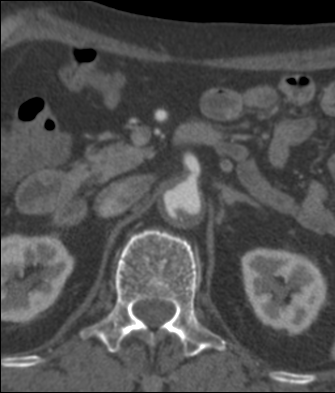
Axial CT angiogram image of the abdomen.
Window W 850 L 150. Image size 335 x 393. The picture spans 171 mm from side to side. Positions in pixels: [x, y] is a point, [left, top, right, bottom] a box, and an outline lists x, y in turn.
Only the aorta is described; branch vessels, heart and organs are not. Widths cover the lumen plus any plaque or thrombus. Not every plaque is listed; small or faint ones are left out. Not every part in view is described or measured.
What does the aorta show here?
Abdominal aorta [157, 178, 203, 224]: not aneurysmal, dissected or narrowed, about 25 mm across. Contrast-filled lumen: [184, 196], near 320 HU. Non-calcified plaque or thrombus: outline [171, 179, 177, 179, 178, 182, 164, 191, 165, 211, 172, 219, 177, 218, 178, 210, 189, 215, 201, 212, 201, 216, 195, 222, 173, 224, 165, 220, 157, 210, 157, 193, 160, 187], along the right posterior wall, near 40 HU.